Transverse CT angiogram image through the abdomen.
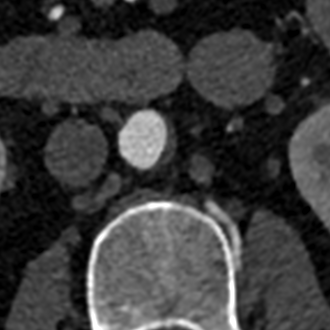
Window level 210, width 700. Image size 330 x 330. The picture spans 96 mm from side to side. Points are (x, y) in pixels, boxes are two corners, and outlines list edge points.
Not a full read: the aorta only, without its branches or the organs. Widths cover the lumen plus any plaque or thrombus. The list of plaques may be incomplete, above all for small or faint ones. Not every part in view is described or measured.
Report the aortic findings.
Abdominal aorta: outline (138, 110) (154, 110) (166, 124) (164, 150) (147, 169) (138, 169) (126, 159) (128, 118)
- finding: not aneurysmal, dissected or narrowed
- size: short axis about 12 mm (oblique cut)
- contrast-filled lumen: near 340 HU